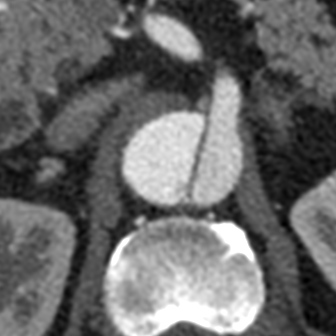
Axial CT angiography image of the aorta.
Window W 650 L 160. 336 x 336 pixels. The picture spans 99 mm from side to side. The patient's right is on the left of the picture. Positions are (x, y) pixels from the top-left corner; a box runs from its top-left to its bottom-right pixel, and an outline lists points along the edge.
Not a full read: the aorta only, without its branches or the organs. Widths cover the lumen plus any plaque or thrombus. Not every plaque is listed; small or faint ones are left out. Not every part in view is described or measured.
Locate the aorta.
(121, 85)-(243, 207).
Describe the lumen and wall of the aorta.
True lumen: (219, 162), on the left side. False lumen: outline (184, 109) (203, 114) (190, 143) (193, 188) (176, 205) (149, 203) (121, 173) (127, 136) (150, 117), on the right side, about 380 HU.
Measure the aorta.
40 x 31 mm.
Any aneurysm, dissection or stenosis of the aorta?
Dissected, with a true and a false lumen.